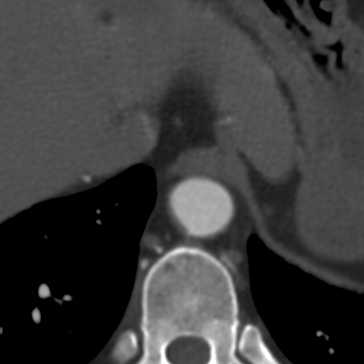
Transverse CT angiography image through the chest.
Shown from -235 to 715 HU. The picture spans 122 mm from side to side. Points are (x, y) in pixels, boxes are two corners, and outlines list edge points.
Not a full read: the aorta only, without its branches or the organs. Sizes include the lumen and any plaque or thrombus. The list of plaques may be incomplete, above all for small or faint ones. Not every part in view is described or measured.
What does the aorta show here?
Descending aorta: outline (191, 178) (210, 180) (222, 186) (230, 196) (232, 214) (228, 222) (211, 235) (191, 235) (170, 206) (174, 188)
- finding: no aneurysm, dissection or stenosis
- size: measuring 21 by 19 mm